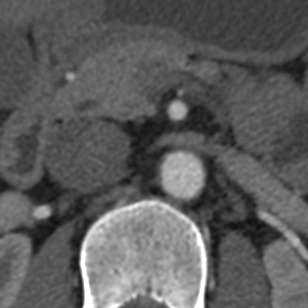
Axial CT angiogram image of the abdomen.
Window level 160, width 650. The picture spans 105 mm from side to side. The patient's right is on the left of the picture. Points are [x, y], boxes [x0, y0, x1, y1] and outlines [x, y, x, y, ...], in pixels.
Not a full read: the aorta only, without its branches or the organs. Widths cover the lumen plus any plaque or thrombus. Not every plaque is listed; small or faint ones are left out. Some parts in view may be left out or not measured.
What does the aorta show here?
Abdominal aorta outline [175, 148, 198, 151, 207, 163, 207, 184, 194, 200, 174, 198, 155, 178, 157, 162]: single lumen, without aneurysm or stenosis, about 18 mm across. Contrast-filled lumen: outline [178, 151, 191, 153, 203, 171, 199, 190, 189, 198, 174, 196, 163, 186, 163, 163, 168, 155].